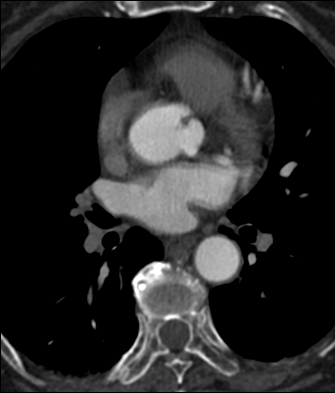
CT angiogram of the chest, axial slice.
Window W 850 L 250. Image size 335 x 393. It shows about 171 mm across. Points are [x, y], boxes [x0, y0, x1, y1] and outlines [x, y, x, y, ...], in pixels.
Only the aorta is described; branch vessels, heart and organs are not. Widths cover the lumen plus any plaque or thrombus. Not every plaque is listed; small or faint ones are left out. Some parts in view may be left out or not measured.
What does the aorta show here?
Descending aorta [197, 237, 237, 279]: not aneurysmal, dissected or narrowed, diameter about 22 mm.